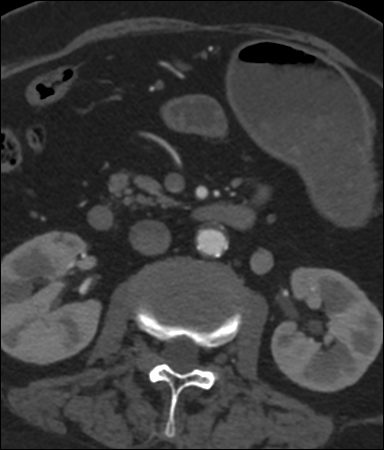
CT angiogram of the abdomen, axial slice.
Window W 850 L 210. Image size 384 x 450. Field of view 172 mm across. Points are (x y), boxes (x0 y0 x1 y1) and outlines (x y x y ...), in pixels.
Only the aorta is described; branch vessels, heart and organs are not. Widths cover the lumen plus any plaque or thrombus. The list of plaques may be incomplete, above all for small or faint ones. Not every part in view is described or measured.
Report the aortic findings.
Abdominal aorta (195 221 228 257): no aneurysm, dissection or stenosis, measuring 17 by 15 mm. Contrast-filled lumen: outline (208 229 219 231 227 240 221 252 206 254 201 251 197 238). Non-calcified plaque or thrombus: outline (207 221 217 221 217 228 199 229 199 226), along the anterior wall. Calcified plaque: (217 254), on the posterior side.